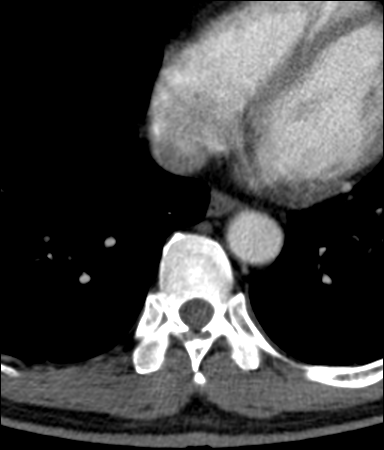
CT angiogram of the chest, axial slice.
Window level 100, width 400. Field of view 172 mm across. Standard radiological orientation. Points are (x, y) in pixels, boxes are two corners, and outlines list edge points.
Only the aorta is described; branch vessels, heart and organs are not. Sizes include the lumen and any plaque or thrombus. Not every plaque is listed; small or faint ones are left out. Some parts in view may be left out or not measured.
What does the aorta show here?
[{"segment": "descending aorta", "location": "outline (244, 212) (266, 216) (278, 228) (279, 247) (273, 257) (263, 261) (243, 260) (231, 249) (228, 240) (230, 226)", "finding": "no aneurysm, dissection or stenosis", "size": "24 x 22 mm", "lumen": "near 180 HU"}]